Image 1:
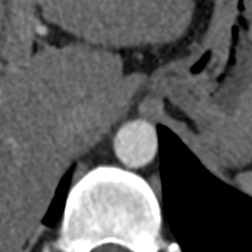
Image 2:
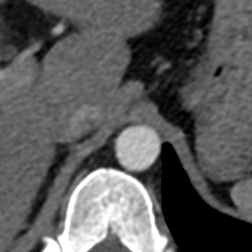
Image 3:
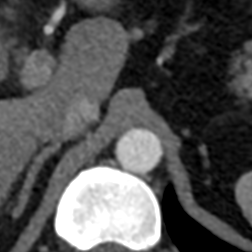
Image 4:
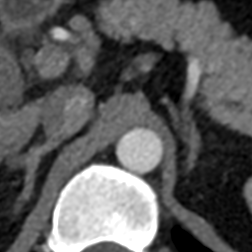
CT angiogram of the aorta, axial stack going downward.
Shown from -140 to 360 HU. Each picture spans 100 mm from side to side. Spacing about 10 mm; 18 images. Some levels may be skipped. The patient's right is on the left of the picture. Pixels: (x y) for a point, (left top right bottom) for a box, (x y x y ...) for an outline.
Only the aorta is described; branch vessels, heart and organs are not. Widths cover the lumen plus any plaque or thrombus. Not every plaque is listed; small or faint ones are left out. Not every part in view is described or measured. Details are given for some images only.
Image 2. Aorta (115 125 160 170): unremarkable, about 18 mm across.
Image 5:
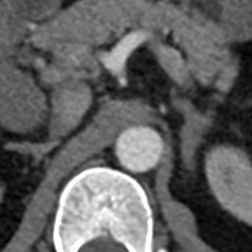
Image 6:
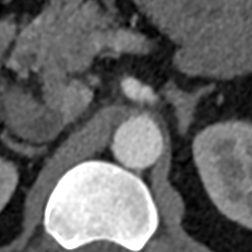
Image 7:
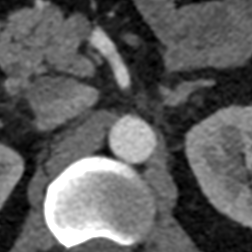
Image 7. Aorta (112 117 155 163): normal, 19 x 17 mm.
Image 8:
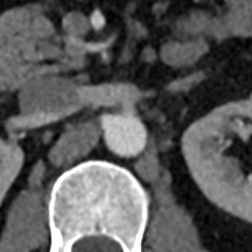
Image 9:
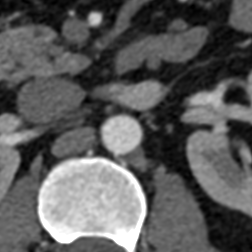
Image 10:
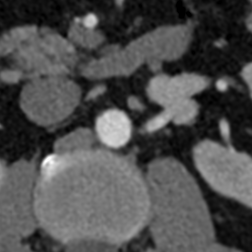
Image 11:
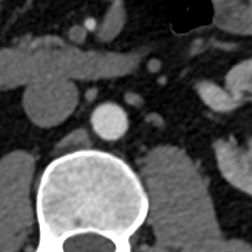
Image 11. Abdominal aorta (93 107 124 138): unremarkable, about 13 mm across.
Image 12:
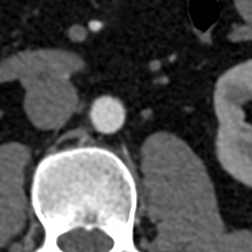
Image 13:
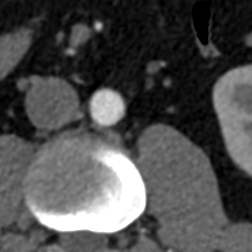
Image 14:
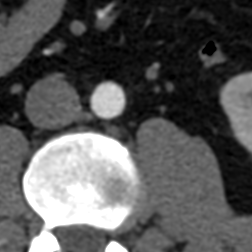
Image 14. Abdominal aorta (91 85 122 116): normal, 14 x 13 mm.
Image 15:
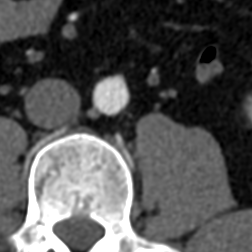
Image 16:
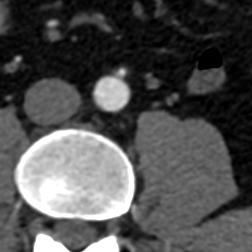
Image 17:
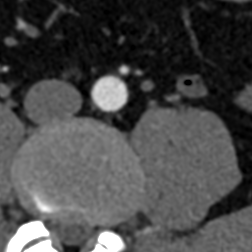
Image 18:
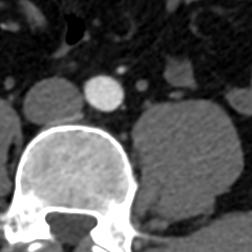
Image 16. Abdominal aorta (96 78 126 109): normal, diameter about 13 mm.
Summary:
Normal aorta on these images.